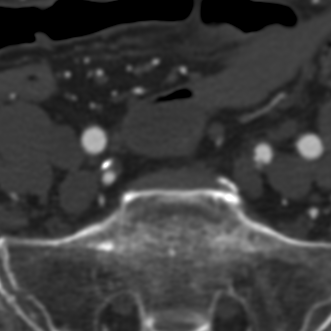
Transverse CT angiogram image through the lower abdomen.
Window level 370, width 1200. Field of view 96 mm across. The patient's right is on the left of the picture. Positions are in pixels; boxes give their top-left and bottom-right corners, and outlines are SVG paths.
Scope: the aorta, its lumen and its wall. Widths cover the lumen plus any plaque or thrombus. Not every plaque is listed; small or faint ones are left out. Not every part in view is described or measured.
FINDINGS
Right iliac artery x1=86 y1=131 x2=106 y2=151: not aneurysmal, dissected or narrowed, about 6 mm across.
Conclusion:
No aneurysm, dissection or stenosis here.